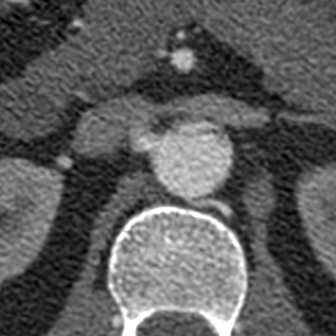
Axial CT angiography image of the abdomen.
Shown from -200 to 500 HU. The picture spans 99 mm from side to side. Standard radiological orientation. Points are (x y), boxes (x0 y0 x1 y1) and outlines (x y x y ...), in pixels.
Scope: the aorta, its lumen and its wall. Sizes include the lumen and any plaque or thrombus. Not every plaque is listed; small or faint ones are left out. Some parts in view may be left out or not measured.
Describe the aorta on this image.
Abdominal aorta: (145 121 230 198)
- finding: dissection, with two lumens
- size: 25 x 22 mm
- true lumen: (198 127), on the anterior side
- false lumen: (193 166), near 290 HU